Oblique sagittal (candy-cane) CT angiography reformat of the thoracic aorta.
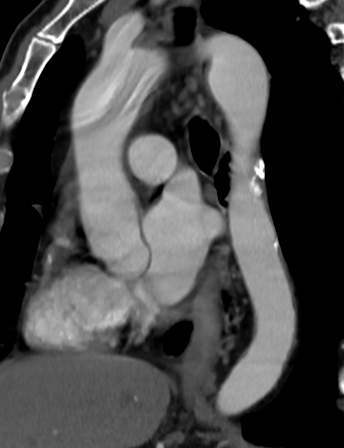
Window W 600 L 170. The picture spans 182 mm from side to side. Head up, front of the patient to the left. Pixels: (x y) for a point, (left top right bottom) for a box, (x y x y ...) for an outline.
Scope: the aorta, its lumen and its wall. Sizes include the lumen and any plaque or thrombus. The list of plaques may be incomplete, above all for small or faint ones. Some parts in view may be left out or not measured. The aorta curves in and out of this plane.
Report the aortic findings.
[{"segment": "aorta from the ascending part to the arch", "location": "outline (131 42 138 47 146 47 149 50 160 52 166 65 143 100 126 135 120 161 105 182 105 188 108 192 98 197 79 198 74 133 71 128 74 102 83 83 98 65 104 47 116 43)", "finding": "not aneurysmal, dissected or narrowed", "size": "greatest width here about 33 mm"},
{"segment": "aorta from the arch to the descending thoracic part", "location": "outline (220 33 250 45 271 76 257 152 297 307 287 367 262 397 232 414 221 411 217 397 257 328 229 229 234 141 200 55 200 44)", "finding": "mildly dilated in the descending part", "size": "greatest width here about 31 mm", "non-calcified plaque or thrombus": "outline (256 145 258 146 259 157 254 160 253 147); (265 197)", "calcified plaque": "(259 172); (275 244)"}]